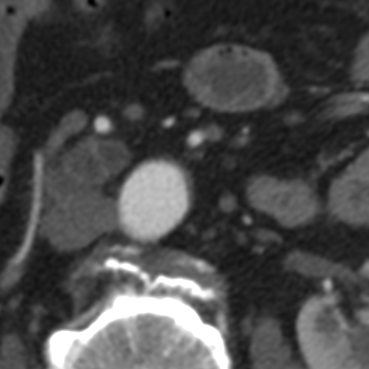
Transverse CT angiogram image through the abdomen.
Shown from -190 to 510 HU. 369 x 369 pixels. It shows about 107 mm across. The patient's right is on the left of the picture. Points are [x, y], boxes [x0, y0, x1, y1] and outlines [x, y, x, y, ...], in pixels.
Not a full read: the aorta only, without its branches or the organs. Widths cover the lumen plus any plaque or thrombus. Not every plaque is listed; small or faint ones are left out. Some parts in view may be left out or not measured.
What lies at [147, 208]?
Contrast-filled lumen of the abdominal aorta.
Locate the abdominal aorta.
[122, 164, 186, 236].
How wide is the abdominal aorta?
About 18 mm wide, cut at a slant.
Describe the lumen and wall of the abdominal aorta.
Contrast-filled lumen: about 320 HU.
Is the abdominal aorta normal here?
Single lumen, without aneurysm or stenosis.